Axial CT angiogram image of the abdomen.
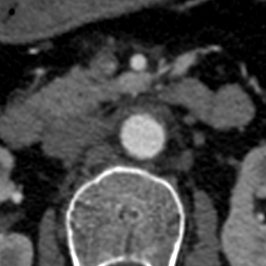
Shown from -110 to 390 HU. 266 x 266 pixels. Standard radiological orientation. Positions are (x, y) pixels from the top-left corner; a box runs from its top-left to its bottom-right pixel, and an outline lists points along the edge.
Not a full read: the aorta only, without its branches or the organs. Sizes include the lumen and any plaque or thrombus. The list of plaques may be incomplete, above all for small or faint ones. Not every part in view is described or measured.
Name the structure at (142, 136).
Contrast-filled lumen of the abdominal aorta.
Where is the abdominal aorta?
(120, 114)-(165, 159).
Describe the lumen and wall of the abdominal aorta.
Contrast-filled lumen: about 260 HU.
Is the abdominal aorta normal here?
Not aneurysmal, dissected or narrowed.